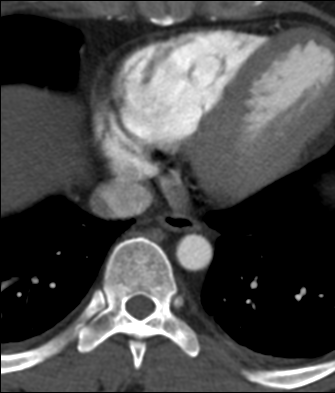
CT angiography of the chest, axial slice.
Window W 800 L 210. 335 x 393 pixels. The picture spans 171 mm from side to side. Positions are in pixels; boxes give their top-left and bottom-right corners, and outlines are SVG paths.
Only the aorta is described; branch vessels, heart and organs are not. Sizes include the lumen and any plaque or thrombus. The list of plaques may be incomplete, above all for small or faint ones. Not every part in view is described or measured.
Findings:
Descending thoracic aorta x1=177 y1=236 x2=210 y2=269: single lumen, without aneurysm or stenosis, about 17 mm across.
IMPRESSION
No aneurysm, dissection or stenosis here.